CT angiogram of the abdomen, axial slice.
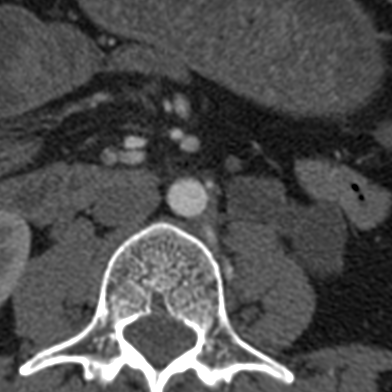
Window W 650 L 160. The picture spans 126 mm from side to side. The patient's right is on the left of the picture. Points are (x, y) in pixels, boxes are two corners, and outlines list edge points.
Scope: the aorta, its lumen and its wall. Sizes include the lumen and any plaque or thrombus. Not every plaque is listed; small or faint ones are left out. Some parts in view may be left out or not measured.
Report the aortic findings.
Abdominal aorta outline (180, 178) (197, 180) (206, 192) (206, 208) (195, 217) (176, 213) (167, 202) (171, 185): not aneurysmal, dissected or narrowed, 14 x 12 mm.